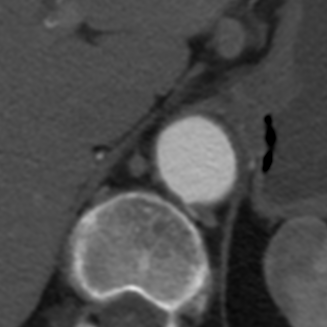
Axial CT angiogram image of the aorta.
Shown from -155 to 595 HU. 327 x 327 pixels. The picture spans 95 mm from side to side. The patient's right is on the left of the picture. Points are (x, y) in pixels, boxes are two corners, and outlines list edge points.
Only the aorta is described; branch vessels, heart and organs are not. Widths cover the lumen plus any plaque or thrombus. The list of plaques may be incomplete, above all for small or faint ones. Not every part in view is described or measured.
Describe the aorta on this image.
Aorta (153, 115)-(237, 199): not aneurysmal, dissected or narrowed, 26 x 25 mm. Contrast-filled lumen: near 350 HU.